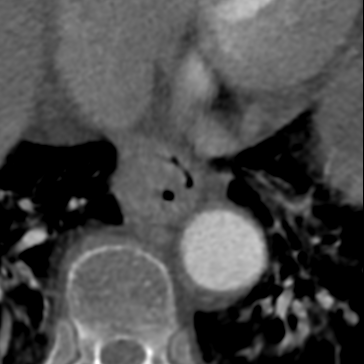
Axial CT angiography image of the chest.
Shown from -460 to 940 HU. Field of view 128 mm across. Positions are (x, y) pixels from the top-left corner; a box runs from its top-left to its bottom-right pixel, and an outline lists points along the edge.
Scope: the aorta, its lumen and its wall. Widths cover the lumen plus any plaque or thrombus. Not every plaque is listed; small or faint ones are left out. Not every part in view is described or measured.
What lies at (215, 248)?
Contrast-filled lumen of the descending aorta.
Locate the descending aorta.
(185, 212)-(262, 289).
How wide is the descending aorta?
About 28 mm across.
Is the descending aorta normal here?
No aneurysm, dissection or stenosis.
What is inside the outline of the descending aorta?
Contrast-filled lumen: near 530 HU.